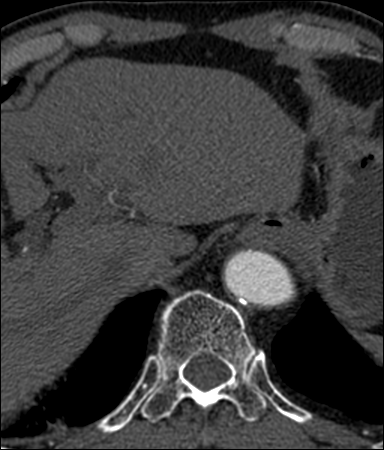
Transverse CT angiography image through the aorta.
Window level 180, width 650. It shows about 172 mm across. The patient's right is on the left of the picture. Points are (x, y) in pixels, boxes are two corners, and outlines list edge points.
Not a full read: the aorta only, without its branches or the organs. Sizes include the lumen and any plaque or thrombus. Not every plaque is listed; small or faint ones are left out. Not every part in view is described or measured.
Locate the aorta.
(225, 249)-(291, 305).
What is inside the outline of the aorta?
Lumen: about 310 HU. Wall calcification: (242, 301), on the right posterior side.
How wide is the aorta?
Short axis about 24 mm (oblique cut).
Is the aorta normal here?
No aneurysm, dissection or stenosis.